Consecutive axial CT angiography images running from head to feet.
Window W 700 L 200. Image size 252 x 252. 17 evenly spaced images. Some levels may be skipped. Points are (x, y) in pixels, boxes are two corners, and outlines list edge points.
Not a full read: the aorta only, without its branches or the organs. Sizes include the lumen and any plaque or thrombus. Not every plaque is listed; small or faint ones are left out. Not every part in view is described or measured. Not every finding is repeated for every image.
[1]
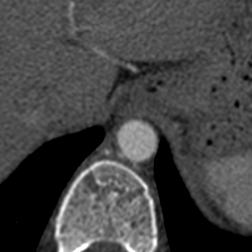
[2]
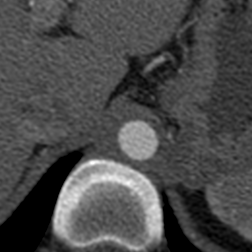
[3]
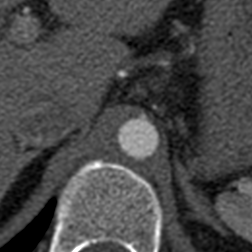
Image 2. Aorta outline (130, 121) (148, 123) (154, 131) (158, 143) (152, 155) (146, 159) (128, 157) (120, 147) (118, 133) (124, 123): single lumen, without aneurysm or stenosis.
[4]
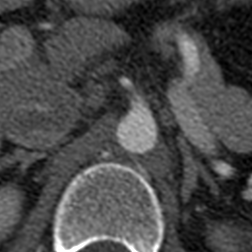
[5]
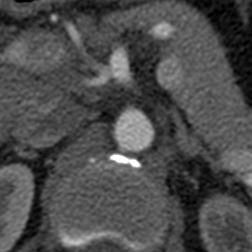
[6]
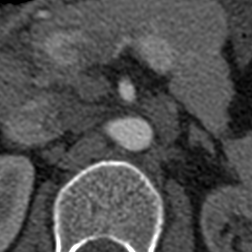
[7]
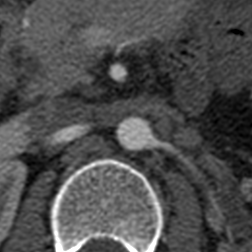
Image 6. Aorta outline (127, 117) (140, 117) (146, 121) (152, 131) (148, 145) (140, 149) (128, 149) (107, 132) (109, 121): no aneurysm, dissection or stenosis.
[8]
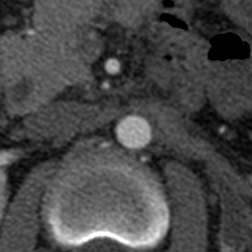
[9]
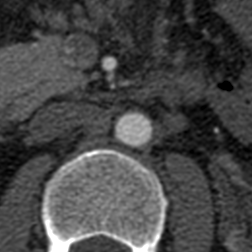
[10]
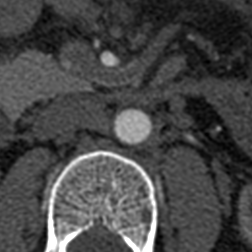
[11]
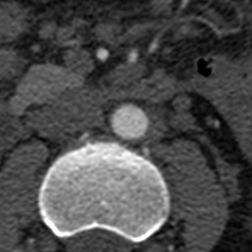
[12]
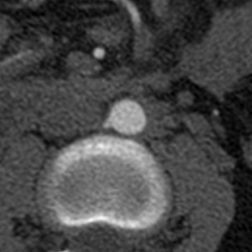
Image 11. Abdominal aorta outline (130, 104) (139, 108) (148, 119) (144, 136) (123, 138) (112, 129) (112, 114): no aneurysm, dissection or stenosis.
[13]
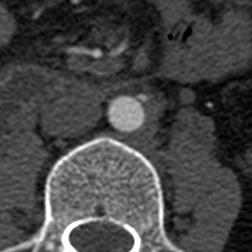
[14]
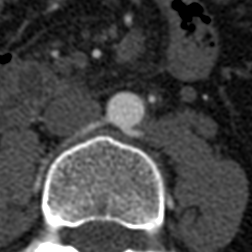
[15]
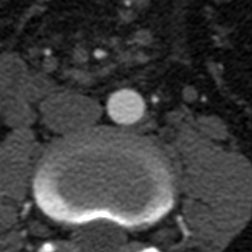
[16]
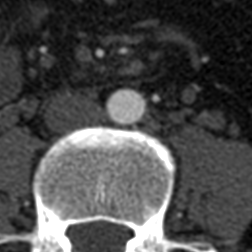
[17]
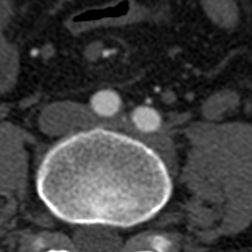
Image 17. Right iliac artery outline (103, 90) (115, 92) (119, 98) (117, 110) (109, 116) (95, 112) (91, 106) (91, 98): single lumen, without aneurysm or stenosis. Left iliac artery outline (138, 108) (152, 108) (160, 118) (160, 126) (152, 132) (142, 132) (136, 128) (132, 115): single lumen, without aneurysm or stenosis.
Summary:
No aneurysm, dissection or stenosis on these images.